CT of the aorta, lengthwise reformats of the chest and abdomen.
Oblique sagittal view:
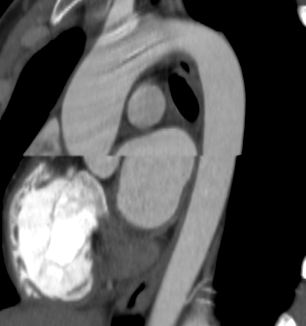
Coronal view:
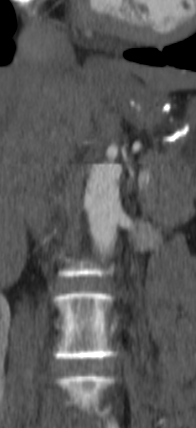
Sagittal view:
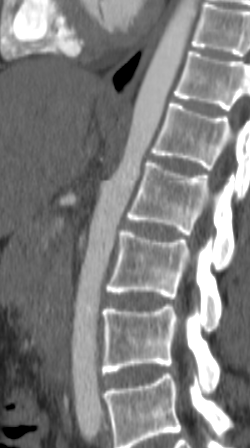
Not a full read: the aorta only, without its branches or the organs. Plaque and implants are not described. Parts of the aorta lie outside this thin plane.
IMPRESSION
Arterial phase. Attenuation in the aorta is near 290 HU. Normal aorta of an adult under 30.